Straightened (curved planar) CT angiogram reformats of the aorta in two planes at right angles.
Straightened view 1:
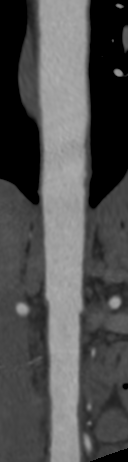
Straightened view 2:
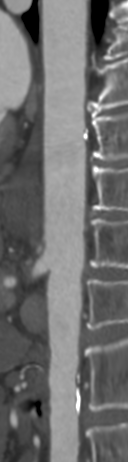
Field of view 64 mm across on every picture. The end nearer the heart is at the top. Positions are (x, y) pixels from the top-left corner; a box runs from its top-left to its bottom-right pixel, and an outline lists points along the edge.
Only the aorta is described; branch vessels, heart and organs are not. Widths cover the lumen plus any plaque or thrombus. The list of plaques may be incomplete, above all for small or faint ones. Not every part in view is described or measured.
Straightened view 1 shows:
Aorta from the descending thoracic part to the abdominal part (39, 0)-(86, 461): not aneurysmal, dissected or narrowed, up to about 22 mm wide on this picture.
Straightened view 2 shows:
Aorta from the descending thoracic part to the abdominal part (38, 0)-(87, 461): no aneurysm, dissection or stenosis, up to about 21 mm wide on this picture. Calcified plaque: (77, 405); (85, 134).
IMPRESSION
No aneurysm, dissection or stenosis here. Atherosclerosis, with aortic wall calcification.